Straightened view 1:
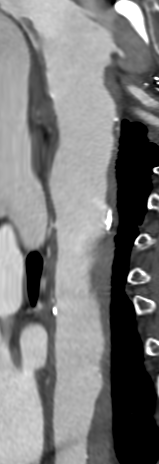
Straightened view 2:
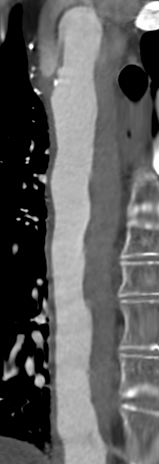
Straightened (curved planar) CT angiogram reformats of the aorta in two planes at right angles.
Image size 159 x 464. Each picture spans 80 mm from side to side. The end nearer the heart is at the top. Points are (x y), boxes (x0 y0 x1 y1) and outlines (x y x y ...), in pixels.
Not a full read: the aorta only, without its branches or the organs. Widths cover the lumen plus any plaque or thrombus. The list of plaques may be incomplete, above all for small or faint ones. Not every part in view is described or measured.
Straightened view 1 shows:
Aorta from the ascending part to the descending thoracic part (33 0 124 463): part of a dissection that this cut does not show well, only partly in this plane. False lumen: (97 430); (99 280); (107 18).
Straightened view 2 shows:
Aorta from the ascending part to the descending thoracic part outline (50 0 137 1 127 17 128 52 113 64 115 117 108 104 105 109 110 145 117 132 119 148 119 200 105 251 104 319 112 326 103 379 105 463 54 463 51 450 57 446 57 326 50 324 57 106 54 79 34 56): dissected, with a true and a false lumen, greatest width here about 40 mm. True lumen: (75 150). False lumen: (60 454); (103 177).
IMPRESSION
Dissection of the ascending aorta, aortic arch and descending thoracic aorta. Stanford type A dissection, since it involves the ascending aorta.